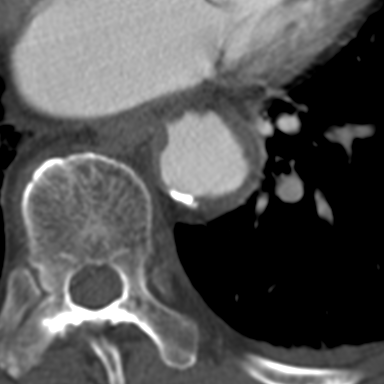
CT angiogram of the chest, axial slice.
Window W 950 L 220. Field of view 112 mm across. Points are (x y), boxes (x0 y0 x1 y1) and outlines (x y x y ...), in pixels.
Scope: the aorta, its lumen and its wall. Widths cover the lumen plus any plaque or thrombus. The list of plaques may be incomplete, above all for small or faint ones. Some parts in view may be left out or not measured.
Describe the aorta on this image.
Descending thoracic aorta: outline (183 109 206 109 225 116 241 132 248 149 248 168 241 184 229 196 204 209 192 209 171 198 155 168 155 137)
- finding: not aneurysmal, dissected or narrowed
- size: measuring 29 by 27 mm
- contrast-filled lumen: outline (209 113 239 144 246 163 244 179 236 189 215 196 202 193 194 197 169 189 162 179 162 153 169 144 169 126 181 121 185 114), about 420 HU
- non-calcified wall material: (162 140), on the right side; (206 199), on the posterior side
- wall calcification: (186 199), on the posterior side